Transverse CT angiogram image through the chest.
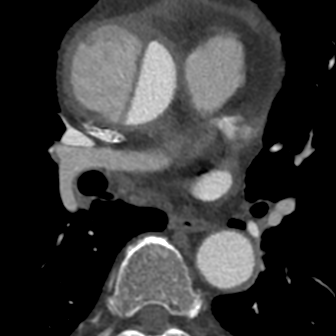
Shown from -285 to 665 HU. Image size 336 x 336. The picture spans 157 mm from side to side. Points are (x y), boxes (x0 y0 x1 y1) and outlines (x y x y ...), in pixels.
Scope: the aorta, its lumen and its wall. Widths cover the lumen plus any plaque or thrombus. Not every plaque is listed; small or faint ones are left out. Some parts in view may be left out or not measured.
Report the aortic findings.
Ascending aorta: (72 21 175 124)
- finding: dissection
- size: measuring 52 by 45 mm
- true lumen: (154 86), on the left posterior side
- false lumen: (102 76), on the right side, near 260 HU
- non-calcified wall material: outline (109 21 126 21 138 25 152 35 152 40 141 57 138 70 135 70 134 61 136 54 139 53 139 43 129 33 122 30 117 32 115 26 99 29 98 37 92 37 93 43 90 46 80 43 83 36 92 28), along the anterior wall
Descending thoracic aorta: (197 231 253 287)
- finding: not aneurysmal, dissected or narrowed
- size: about 27 mm across
Stanford type A dissection, since it involves the ascending aorta.